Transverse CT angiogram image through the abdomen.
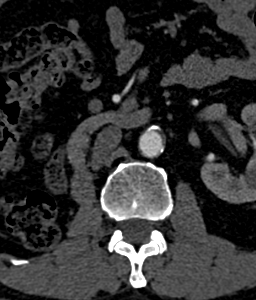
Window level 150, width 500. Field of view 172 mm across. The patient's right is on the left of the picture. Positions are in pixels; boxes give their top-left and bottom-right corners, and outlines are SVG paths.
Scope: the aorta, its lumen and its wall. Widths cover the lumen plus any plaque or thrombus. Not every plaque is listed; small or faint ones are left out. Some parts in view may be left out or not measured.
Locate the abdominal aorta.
Outline M153 125L159 126L163 131L162 150L155 155L148 156L140 148V138L148 128Z.
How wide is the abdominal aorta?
Short axis about 16 mm (oblique cut).
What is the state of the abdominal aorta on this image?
Not aneurysmal, dissected or narrowed.
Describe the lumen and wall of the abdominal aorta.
Lumen: outline M151 129L159 135L162 148L155 155L148 156L140 148V138L147 130L149 131Z, about 240 HU. Wall calcification: (x=154, y=127), on the left anterior side.